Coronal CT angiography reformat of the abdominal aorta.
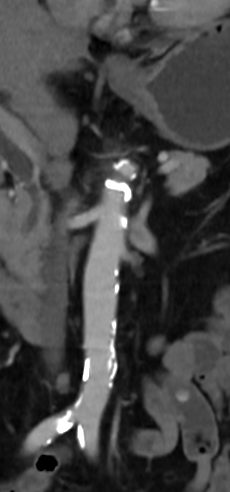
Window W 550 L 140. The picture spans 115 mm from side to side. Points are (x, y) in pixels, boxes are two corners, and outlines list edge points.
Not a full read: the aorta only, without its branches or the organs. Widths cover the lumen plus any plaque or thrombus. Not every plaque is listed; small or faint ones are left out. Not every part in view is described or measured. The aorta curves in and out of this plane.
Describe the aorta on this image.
Abdominal aorta outline (117, 163) (127, 163) (135, 176) (127, 182) (127, 255) (115, 266) (117, 372) (97, 438) (87, 441) (81, 425) (66, 421) (65, 411) (82, 392) (85, 273) (102, 190) (105, 180) (119, 174): single lumen, without aneurysm or stenosis, only partly in this plane. Patent lumen: outline (105, 190) (124, 194) (121, 199) (124, 216) (119, 219) (119, 232) (124, 234) (127, 255) (119, 258) (113, 271) (115, 311) (108, 329) (110, 354) (105, 363) (109, 391) (98, 419) (97, 438) (87, 441) (83, 426) (67, 417) (76, 407) (91, 374) (85, 334) (85, 273), near 200 HU. Non-calcified plaque or thrombus: (121, 179). Calcified plaque: (85, 375); (114, 324); (116, 287); (120, 164); (124, 222); (127, 193).